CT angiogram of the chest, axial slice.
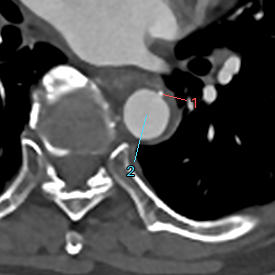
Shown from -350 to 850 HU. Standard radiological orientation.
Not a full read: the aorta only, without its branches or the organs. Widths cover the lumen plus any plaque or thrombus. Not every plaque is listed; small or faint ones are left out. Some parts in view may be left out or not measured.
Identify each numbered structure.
1. Wall calcification in the descending aorta.
2. Contrast-filled lumen of the descending aorta.
No aneurysm, dissection or stenosis here. Aortic wall calcification.